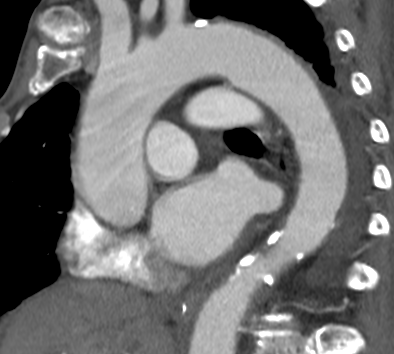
Oblique sagittal (candy-cane) CT angiography reformat of the thoracic aorta.
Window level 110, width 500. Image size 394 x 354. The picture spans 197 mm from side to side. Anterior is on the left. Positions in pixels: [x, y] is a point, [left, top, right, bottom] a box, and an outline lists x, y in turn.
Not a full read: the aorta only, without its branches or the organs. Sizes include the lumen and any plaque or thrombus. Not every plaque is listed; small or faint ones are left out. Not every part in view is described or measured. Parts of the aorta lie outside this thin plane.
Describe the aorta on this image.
Aorta from the ascending part to the diaphragm [78, 21, 345, 353]: not aneurysmal, dissected or narrowed, greatest width here about 33 mm. Non-calcified wall material: outline [272, 243, 276, 243, 277, 247, 263, 257, 259, 249]. Calcified plaque: [199, 23]; [238, 271]; [244, 261]; [268, 279]; [274, 237]; [299, 256].